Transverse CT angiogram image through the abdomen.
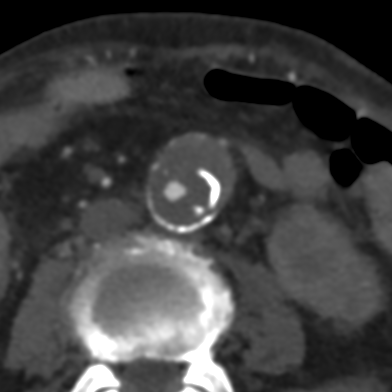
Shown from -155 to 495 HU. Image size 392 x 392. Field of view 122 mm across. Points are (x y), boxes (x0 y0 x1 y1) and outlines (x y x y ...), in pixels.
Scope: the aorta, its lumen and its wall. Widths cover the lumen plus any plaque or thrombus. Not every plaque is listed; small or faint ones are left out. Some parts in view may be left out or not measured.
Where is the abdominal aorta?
(146 139 231 233).
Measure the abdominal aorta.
Measuring 31 by 26 mm.
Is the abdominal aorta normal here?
Stenosis.
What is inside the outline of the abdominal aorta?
Contrast-filled lumen: (174 191), on the right posterior side, 5% of the cross-section. Non-calcified wall material: (178 162). Calcified plaque: (215 192), along the left posterior wall.